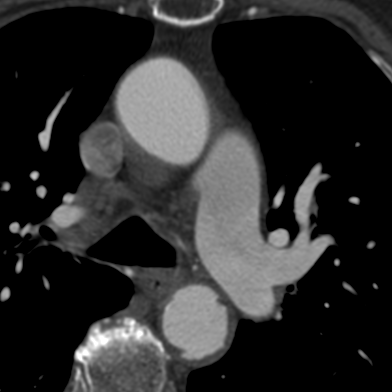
Transverse CT angiography image through the chest.
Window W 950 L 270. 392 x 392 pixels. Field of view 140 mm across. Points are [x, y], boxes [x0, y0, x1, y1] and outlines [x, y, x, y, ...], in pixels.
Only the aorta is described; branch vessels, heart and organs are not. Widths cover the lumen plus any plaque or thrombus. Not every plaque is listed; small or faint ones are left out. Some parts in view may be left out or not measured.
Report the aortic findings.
[{"segment": "ascending aorta", "location": "[115, 57, 210, 165]", "finding": "slightly wide (borderline), with no dissection or stenosis", "size": "about 36 mm across"},
{"segment": "descending thoracic aorta", "location": "[162, 284, 227, 358]", "finding": "single lumen, without aneurysm or stenosis", "size": "about 25 mm across"}]